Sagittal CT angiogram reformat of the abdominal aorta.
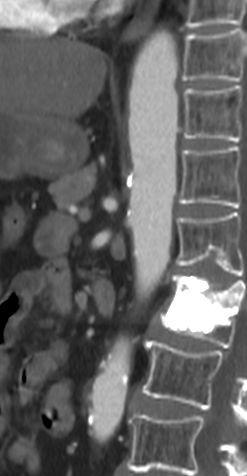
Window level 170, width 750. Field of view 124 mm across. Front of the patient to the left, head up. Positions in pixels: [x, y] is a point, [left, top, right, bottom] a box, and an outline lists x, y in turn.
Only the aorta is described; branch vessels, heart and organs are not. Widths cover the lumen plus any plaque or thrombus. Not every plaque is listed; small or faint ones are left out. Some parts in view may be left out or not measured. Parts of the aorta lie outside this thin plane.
Aorta:
Aorta from the diaphragm to the abdominal part [124, 34, 176, 287]: single lumen, without aneurysm or stenosis, up to about 22 mm wide on this picture. Non-calcified plaque or thrombus: [127, 193], about 80 HU. Calcified plaque: [129, 183]; [129, 212].
Abdominal aorta [83, 344, 127, 435]: not aneurysmal, dissected or narrowed, up to about 19 mm wide on this picture. Non-calcified plaque or thrombus: [88, 389]. Calcified plaque: [90, 419].
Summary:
No aneurysm, dissection or stenosis here. Atherosclerosis, with calcified and non-calcified wall material.